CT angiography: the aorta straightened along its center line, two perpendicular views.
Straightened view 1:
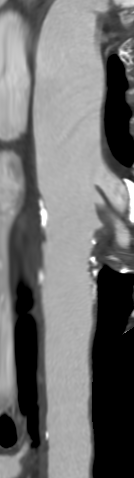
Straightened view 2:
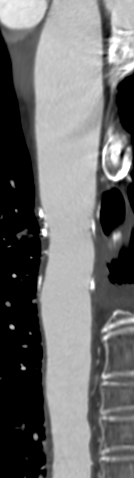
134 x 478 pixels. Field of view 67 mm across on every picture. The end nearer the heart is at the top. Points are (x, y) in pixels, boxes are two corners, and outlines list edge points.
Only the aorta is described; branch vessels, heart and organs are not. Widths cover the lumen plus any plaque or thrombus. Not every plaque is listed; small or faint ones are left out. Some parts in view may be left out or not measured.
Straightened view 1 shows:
Aorta from the ascending part to the descending thoracic part outline (55, 0) (80, 0) (95, 20) (103, 69) (89, 255) (97, 270) (97, 326) (87, 371) (91, 477) (43, 477) (40, 453) (48, 396) (47, 372) (39, 366) (45, 365) (47, 328) (36, 284) (44, 235) (33, 103) (38, 40): no aneurysm, dissection or stenosis, up to about 34 mm wide on this picture. Non-calcified plaque or thrombus: (45, 450); (94, 312). Calcified plaque: (41, 276); (43, 214); (47, 434); (92, 259); (93, 242).
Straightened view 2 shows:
Aorta from the ascending part to the descending thoracic part outline (54, 0) (84, 0) (98, 19) (101, 39) (101, 115) (91, 215) (96, 239) (95, 288) (89, 298) (87, 408) (91, 413) (86, 414) (90, 417) (90, 477) (48, 477) (44, 445) (47, 381) (42, 370) (38, 299) (44, 225) (38, 214) (42, 200) (34, 66): no aneurysm, dissection or stenosis, greatest width here about 34 mm. Non-calcified plaque or thrombus: (42, 266); (49, 446). Calcified plaque: (40, 280); (44, 232); (92, 284).
Impression:
No aneurysm, dissection or stenosis here. Atherosclerosis, with calcified plaque and non-calcified plaque or thrombus.